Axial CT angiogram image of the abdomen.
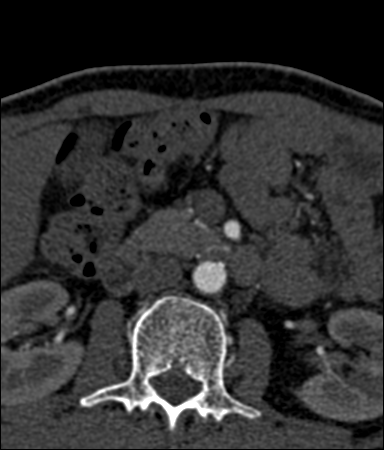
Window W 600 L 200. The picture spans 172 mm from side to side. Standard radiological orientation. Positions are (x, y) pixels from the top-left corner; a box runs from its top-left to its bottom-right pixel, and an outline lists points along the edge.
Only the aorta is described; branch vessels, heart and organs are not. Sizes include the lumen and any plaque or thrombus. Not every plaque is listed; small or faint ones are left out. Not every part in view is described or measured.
Aorta:
Abdominal aorta (194, 261)-(225, 293): single lumen, without aneurysm or stenosis, diameter about 15 mm.
Summary:
No aneurysm, dissection or stenosis here.